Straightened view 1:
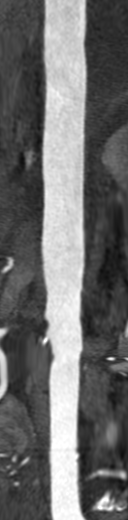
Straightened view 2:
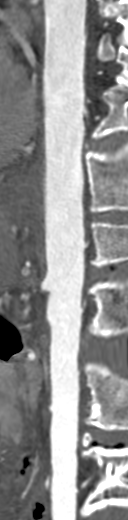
CT angiogram: the aorta straightened along its center line, two perpendicular views.
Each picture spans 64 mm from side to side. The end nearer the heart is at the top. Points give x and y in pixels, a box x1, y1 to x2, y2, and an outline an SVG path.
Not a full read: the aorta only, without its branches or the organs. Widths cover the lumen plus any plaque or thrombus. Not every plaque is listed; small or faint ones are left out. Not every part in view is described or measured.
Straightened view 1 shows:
Aorta from the descending thoracic part to the abdominal part x1=40 y1=0 x2=86 y2=519: single lumen, without aneurysm or stenosis, up to about 20 mm wide on this picture.
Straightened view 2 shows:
Aorta from the descending thoracic part to the abdominal part x1=43 y1=0 x2=86 y2=519: no aneurysm, dissection or stenosis, greatest width here about 20 mm.
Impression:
No aneurysm, dissection or stenosis here.